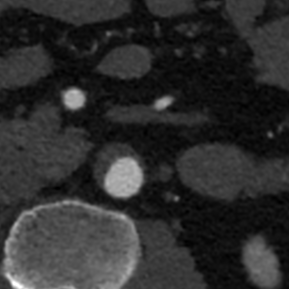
CT angiography of the abdomen, axial slice.
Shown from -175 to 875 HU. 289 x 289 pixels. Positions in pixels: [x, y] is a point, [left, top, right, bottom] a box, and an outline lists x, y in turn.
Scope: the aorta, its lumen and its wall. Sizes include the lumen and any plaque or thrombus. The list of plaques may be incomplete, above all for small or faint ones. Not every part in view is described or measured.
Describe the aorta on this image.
Abdominal aorta [95, 146, 142, 198]: dissection. True lumen: [124, 177], near 510 HU. False lumen: outline [118, 147, 130, 150, 132, 154, 114, 159, 99, 180, 95, 172, 97, 161, 108, 150], along the right anterior wall, about 60 HU.